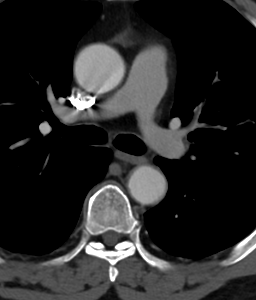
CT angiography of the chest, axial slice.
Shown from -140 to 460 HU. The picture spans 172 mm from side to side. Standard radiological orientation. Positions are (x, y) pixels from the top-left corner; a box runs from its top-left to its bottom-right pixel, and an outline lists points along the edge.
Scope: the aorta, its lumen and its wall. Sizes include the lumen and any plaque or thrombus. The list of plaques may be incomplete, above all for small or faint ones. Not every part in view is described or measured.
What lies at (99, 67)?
Contrast-filled lumen of the ascending aorta.
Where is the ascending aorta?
(75, 44)-(124, 93).
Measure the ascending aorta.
Measuring 33 by 33 mm.
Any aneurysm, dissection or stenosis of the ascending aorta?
Not aneurysmal, dissected or narrowed.
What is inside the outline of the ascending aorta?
Contrast-filled lumen: about 230 HU.
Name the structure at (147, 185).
Contrast-filled lumen of the descending aorta.
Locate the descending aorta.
(128, 166)-(165, 203).
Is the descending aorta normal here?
No aneurysm, dissection or stenosis.
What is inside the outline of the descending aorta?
Contrast-filled lumen: about 230 HU.
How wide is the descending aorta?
Diameter about 25 mm.